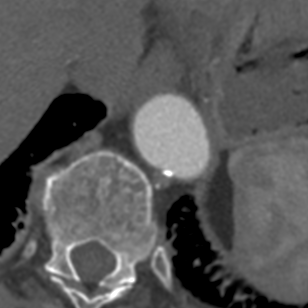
Transverse CT angiography image through the aorta.
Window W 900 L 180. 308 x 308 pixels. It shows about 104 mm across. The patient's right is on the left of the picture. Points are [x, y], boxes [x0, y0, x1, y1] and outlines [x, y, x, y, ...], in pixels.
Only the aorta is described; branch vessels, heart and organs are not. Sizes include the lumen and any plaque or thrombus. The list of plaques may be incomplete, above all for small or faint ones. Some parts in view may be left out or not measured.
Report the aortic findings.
Aorta [135, 97, 206, 179]: no aneurysm, dissection or stenosis, about 23 mm wide, cut at a slant. Lumen: about 340 HU. Wall calcification: [168, 174], on the posterior side.